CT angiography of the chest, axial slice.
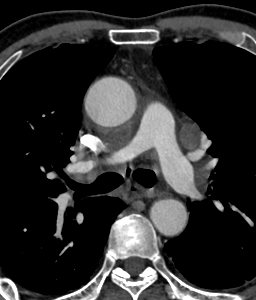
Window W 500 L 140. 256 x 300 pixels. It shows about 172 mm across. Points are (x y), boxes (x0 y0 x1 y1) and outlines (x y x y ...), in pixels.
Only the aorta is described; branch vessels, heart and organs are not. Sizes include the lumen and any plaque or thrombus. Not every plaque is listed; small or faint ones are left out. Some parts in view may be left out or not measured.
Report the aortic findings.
Ascending aorta (86 78 134 126): no aneurysm, dissection or stenosis, about 33 mm across.
Descending thoracic aorta (151 200 185 234): no aneurysm, dissection or stenosis, measuring 24 by 23 mm. Contrast-filled lumen: near 210 HU.